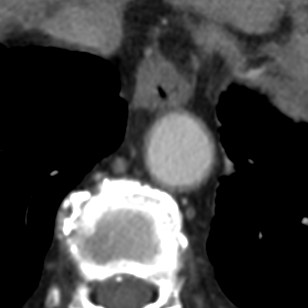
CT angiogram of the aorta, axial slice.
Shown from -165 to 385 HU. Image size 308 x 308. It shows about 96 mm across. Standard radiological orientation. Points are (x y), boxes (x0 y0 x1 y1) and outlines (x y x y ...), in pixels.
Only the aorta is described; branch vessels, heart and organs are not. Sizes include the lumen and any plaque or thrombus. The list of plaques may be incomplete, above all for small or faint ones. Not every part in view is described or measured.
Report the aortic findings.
Aorta (135 108 220 195): no aneurysm, dissection or stenosis, about 27 mm across. Lumen: outline (172 117 188 117 207 138 209 162 192 182 170 184 152 171 148 154 152 137 157 127). Non-calcified plaque or thrombus: (143 159), around most of the circumference, near 10 HU.